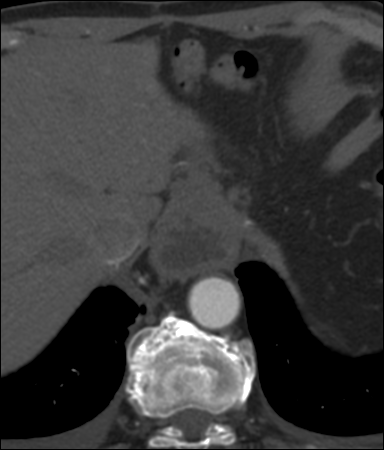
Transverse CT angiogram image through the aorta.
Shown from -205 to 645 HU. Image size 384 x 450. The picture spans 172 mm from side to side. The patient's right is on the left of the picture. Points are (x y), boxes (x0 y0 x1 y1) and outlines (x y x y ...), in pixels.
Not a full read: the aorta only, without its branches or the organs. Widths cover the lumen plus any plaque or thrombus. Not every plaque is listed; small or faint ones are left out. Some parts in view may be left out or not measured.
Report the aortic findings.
Aorta outline (210 278 230 282 237 292 237 313 221 327 203 326 192 315 191 292 196 284): not aneurysmal, dissected or narrowed, about 22 mm across.